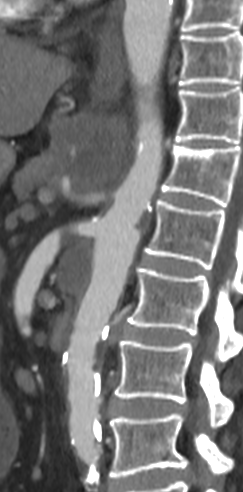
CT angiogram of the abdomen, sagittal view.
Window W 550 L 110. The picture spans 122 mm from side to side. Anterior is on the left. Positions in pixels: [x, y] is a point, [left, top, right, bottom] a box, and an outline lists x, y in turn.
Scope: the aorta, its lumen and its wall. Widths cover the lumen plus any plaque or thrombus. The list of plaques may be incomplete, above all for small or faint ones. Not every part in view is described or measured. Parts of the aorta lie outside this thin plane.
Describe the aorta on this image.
Aorta from the descending thoracic part to the diaphragm [118, 0, 176, 86]: not aneurysmal, dissected or narrowed, up to about 27 mm wide on this picture. Contrast-filled lumen: [146, 27]. Non-calcified plaque or thrombus: outline [121, 0, 125, 0, 122, 27, 124, 43, 118, 40, 118, 9, 121, 7]; outline [123, 45, 126, 47, 135, 81, 127, 81, 124, 75]; outline [170, 14, 173, 15, 171, 55, 168, 57, 170, 67, 167, 80, 157, 81, 154, 75, 158, 71, 164, 50]. Calcified plaque: [170, 0].
Abdominal aorta outline [141, 104, 148, 104, 159, 124, 161, 159, 150, 211, 143, 211, 135, 224, 140, 237, 109, 314, 108, 337, 94, 345, 91, 368, 101, 377, 100, 441, 71, 418, 70, 378, 63, 359, 91, 283, 95, 245, 115, 194, 135, 163, 143, 120]: not aneurysmal, dissected or narrowed, greatest width here about 19 mm. Calcified plaque: [65, 359]; [97, 379]; [98, 431]; [105, 333]; [150, 209].